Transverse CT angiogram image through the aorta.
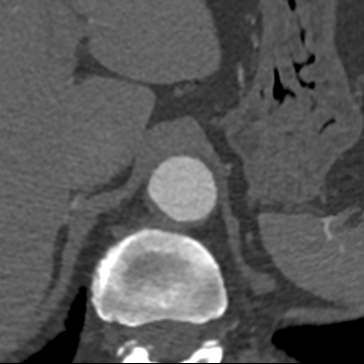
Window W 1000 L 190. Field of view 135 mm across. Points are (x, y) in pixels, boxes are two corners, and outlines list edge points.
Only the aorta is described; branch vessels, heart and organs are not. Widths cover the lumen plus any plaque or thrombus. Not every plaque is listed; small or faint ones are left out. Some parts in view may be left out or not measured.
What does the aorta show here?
Aorta: outline (171, 156) (196, 157) (212, 173) (215, 203) (204, 218) (170, 222) (153, 209) (147, 185) (153, 170)
- finding: no aneurysm, dissection or stenosis
- size: about 25 mm across